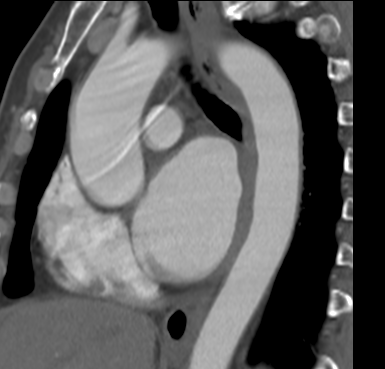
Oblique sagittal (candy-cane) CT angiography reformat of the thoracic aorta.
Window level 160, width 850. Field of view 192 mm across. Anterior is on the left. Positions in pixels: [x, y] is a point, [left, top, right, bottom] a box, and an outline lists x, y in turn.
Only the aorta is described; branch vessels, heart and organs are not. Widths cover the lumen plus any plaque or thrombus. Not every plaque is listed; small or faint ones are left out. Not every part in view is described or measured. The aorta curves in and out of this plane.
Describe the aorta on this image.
Ascending aorta: [72, 40, 167, 166]
- finding: not aneurysmal, dissected or narrowed
- size: up to about 31 mm wide on this picture
Aorta from the descending thoracic part to the diaphragm: outline [231, 45, 249, 48, 265, 57, 288, 91, 296, 120, 299, 209, 291, 240, 273, 267, 224, 368, 192, 368, 194, 351, 204, 325, 229, 279, 254, 219, 260, 166, 257, 135, 242, 88, 221, 64, 220, 54]
- finding: not aneurysmal, dissected or narrowed
- size: up to about 22 mm wide on this picture
- non-calcified wall material: [297, 206], about 60 HU